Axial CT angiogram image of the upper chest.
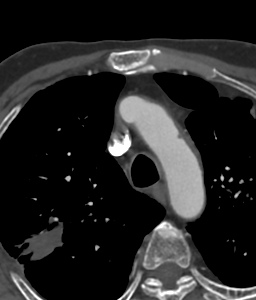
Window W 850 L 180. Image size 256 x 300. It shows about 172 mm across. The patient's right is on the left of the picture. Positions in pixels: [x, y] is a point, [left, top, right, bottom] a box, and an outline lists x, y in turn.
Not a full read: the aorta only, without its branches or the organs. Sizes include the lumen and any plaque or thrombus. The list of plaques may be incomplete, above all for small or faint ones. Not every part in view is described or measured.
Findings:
Aortic arch outline [129, 96, 136, 96, 160, 106, 172, 120, 178, 136, 194, 155, 201, 172, 203, 188, 203, 203, 194, 216, 184, 217, 174, 209, 166, 174, 158, 156, 135, 124, 127, 122, 121, 116, 120, 103]: not aneurysmal, dissected or narrowed, seen along its length, about 23 mm in width. Lumen: near 340 HU.
Conclusion:
No aneurysm, dissection or stenosis here.